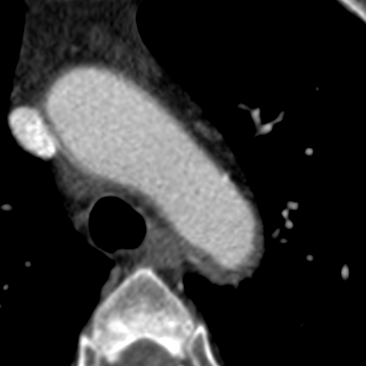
CT angiogram of the upper chest, axial slice.
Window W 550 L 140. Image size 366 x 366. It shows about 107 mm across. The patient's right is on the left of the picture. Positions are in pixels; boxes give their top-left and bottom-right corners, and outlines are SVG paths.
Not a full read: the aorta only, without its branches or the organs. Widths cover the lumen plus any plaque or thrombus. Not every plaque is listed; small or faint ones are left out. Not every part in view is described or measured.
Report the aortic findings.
Aortic arch outline M74 69L109 71L144 92L229 180L252 216V249L241 263L222 266L208 252L190 243L146 192L88 171L53 139V122L46 102L51 88Z: single lumen, without aneurysm or stenosis, cut lengthwise, about 27 mm wide.